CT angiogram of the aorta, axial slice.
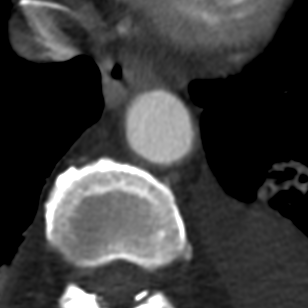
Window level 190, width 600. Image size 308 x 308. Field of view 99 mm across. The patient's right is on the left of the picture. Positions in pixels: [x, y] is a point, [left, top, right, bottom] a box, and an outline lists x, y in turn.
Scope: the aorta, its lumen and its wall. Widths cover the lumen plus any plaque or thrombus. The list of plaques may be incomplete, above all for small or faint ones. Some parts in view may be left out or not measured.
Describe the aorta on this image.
Aorta: [122, 88, 202, 170]
- finding: not aneurysmal, dissected or narrowed
- size: diameter about 26 mm
- patent lumen: outline [151, 90, 173, 94, 190, 116, 194, 132, 190, 150, 167, 165, 147, 162, 130, 147, 126, 136, 130, 102], about 300 HU
- non-calcified wall material: [195, 115], on the left anterior side, near -30 HU